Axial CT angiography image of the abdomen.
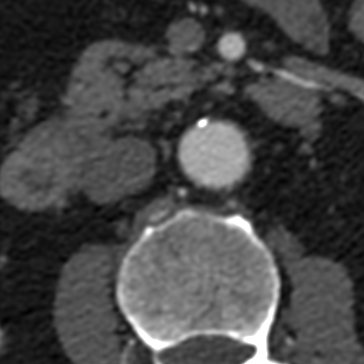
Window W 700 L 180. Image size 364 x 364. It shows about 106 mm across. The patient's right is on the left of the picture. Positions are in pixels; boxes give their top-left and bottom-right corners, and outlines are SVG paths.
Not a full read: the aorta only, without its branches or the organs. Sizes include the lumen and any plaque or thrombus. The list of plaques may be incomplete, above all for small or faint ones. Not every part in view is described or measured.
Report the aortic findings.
Abdominal aorta outline M201 117H214L230 126L244 142V170L229 189L201 184L181 161L185 135Z: single lumen, without aneurysm or stenosis, measuring 21 by 18 mm. Wall calcification: (x=202, y=123), along the anterior wall.